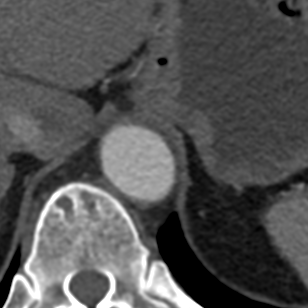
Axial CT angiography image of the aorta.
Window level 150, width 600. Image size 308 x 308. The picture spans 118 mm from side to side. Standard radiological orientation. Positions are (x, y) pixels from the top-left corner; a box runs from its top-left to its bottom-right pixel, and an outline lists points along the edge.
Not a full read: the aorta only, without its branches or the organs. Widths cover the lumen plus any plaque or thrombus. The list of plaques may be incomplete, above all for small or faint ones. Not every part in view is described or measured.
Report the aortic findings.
Aorta outline (116, 127) (139, 127) (153, 132) (169, 150) (173, 163) (173, 182) (159, 198) (148, 200) (127, 194) (104, 172) (104, 139): not aneurysmal, dissected or narrowed, short axis about 25 mm (oblique cut).